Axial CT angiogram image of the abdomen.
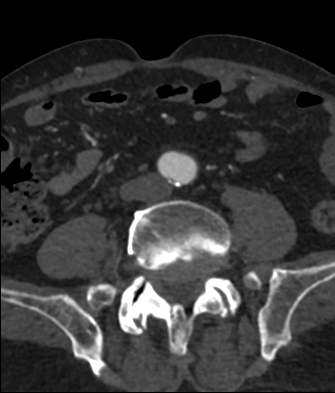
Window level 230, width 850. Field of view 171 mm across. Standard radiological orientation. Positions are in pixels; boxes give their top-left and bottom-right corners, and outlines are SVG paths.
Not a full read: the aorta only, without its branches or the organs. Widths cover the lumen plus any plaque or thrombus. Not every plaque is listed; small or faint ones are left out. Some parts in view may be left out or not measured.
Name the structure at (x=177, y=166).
Lumen of the abdominal aorta.
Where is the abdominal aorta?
x1=159 y1=152 x2=195 y2=186.
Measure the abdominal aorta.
20 x 17 mm.
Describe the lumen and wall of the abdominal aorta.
Lumen: near 360 HU. Wall calcification: (x=177, y=184), on the posterior side.
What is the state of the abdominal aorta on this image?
Not aneurysmal, dissected or narrowed.